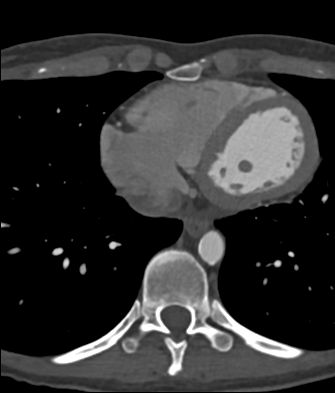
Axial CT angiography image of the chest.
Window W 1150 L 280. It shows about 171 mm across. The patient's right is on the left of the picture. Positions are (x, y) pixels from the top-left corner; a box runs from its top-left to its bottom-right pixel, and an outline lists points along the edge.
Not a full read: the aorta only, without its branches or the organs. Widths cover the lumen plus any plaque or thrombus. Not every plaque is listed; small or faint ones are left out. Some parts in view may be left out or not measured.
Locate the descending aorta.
(194, 233)-(222, 262).
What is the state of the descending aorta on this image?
Not aneurysmal, dissected or narrowed.
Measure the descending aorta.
Measuring 15 by 14 mm.
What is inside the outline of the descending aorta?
Patent lumen: near 450 HU.